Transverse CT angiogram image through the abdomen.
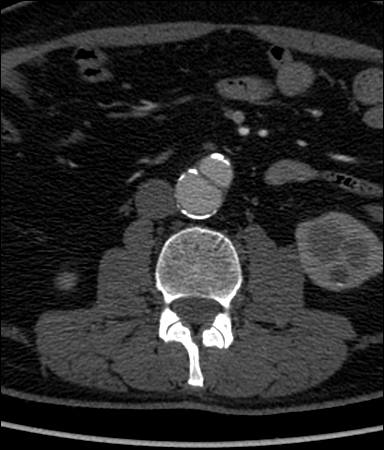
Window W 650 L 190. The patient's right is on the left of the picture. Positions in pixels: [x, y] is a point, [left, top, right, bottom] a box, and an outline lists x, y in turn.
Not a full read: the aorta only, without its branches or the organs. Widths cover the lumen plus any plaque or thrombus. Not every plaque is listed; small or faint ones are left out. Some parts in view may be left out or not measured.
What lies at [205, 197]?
False lumen of the abdominal aorta.
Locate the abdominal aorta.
Outline [209, 152, 221, 153, 228, 159, 231, 178, 228, 184, 222, 188, 221, 201, 215, 210, 206, 218, 191, 218, 179, 209, 176, 197, 177, 182, 182, 177, 185, 168, 198, 167].
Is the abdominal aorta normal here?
Dissection.
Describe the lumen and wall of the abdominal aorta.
True lumen: outline [207, 156, 230, 167, 231, 178, 226, 186, 216, 185, 205, 174, 197, 173, 201, 161], along the left anterior wall, about 190 HU. False lumen: [205, 197], along the posterior wall, near 180 HU. Wall calcification: [193, 171], along the right anterior wall; [193, 216], along the posterior wall; [219, 156], on the left anterior side.